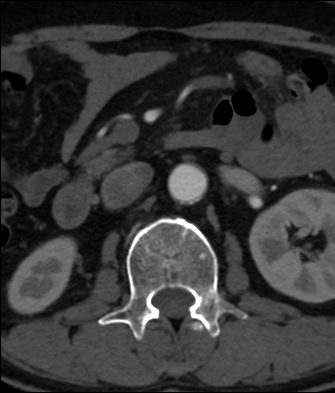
CT angiography of the abdomen, axial slice.
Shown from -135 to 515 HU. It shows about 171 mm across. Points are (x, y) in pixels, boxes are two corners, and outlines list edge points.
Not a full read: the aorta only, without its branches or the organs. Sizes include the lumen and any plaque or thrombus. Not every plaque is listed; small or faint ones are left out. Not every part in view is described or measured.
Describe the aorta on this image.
Abdominal aorta (170, 166)-(205, 203): no aneurysm, dissection or stenosis, 19 x 18 mm.